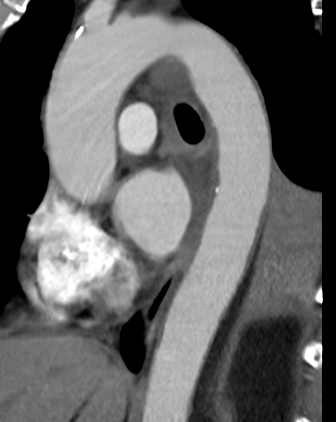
Oblique sagittal (candy-cane) CT angiography reformat of the thoracic aorta.
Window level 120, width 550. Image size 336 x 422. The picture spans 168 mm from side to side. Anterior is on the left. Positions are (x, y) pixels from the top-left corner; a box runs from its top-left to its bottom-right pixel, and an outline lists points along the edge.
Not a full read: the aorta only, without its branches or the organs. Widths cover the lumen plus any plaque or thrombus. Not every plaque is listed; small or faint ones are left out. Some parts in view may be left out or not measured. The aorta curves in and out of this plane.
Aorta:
Aorta from the ascending part to the diaphragm outline (106, 12) (205, 27) (254, 80) (267, 115) (265, 200) (244, 266) (201, 357) (185, 421) (143, 420) (166, 321) (213, 209) (207, 203) (215, 138) (189, 67) (176, 54) (163, 54) (122, 90) (106, 186) (60, 179) (49, 161) (46, 115) (54, 71) (82, 17): borderline in width in the ascending part, below aneurysm size; no dissection or stenosis, up to about 36 mm wide on this picture. Non-calcified wall material: (215, 132); (216, 168). Wall calcification: (80, 30).
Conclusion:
Borderline calibre of the ascending aorta. Atherosclerosis, with calcified and non-calcified wall material.